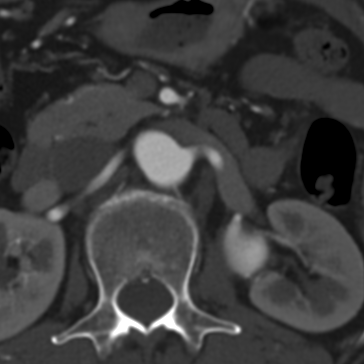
CT angiography of the abdomen, axial slice.
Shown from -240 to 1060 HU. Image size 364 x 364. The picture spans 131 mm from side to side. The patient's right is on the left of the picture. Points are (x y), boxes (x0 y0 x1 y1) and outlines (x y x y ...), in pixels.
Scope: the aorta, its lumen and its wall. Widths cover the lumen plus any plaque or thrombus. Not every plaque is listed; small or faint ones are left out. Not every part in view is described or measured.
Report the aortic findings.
Abdominal aorta outline (146 130 165 132 182 147 191 147 195 151 192 167 174 187 160 187 152 183 137 164 133 145): no aneurysm, dissection or stenosis, short axis about 18 mm (oblique cut).